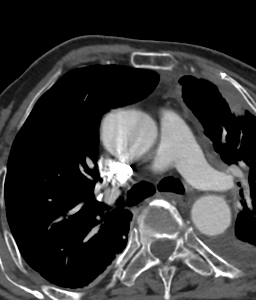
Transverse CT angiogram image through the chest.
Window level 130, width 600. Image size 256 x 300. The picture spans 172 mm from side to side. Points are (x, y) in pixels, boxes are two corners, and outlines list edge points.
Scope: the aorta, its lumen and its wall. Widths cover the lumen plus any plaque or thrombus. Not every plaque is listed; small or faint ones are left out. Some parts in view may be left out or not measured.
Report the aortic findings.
Ascending aorta: outline (118, 109) (140, 111) (149, 116) (156, 126) (157, 135) (152, 146) (140, 157) (134, 159) (130, 163) (124, 163) (118, 160) (105, 148) (101, 139) (103, 119) (113, 110)
- finding: borderline in width, below aneurysm size; no dissection or stenosis
- size: measuring 38 by 36 mm
Descending aorta: outline (203, 196) (220, 196) (229, 208) (230, 223) (221, 233) (215, 235) (202, 233) (195, 226) (191, 218) (193, 204) (197, 199)
- finding: no aneurysm, dissection or stenosis
- size: diameter about 27 mm